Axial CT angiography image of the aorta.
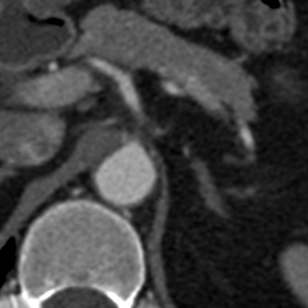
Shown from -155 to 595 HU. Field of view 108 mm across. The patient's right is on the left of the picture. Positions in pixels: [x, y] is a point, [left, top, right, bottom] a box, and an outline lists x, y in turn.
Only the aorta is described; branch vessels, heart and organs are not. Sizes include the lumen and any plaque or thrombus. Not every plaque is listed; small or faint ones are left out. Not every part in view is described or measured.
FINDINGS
Aorta [96, 144, 154, 204]: not aneurysmal, dissected or narrowed, measuring 23 by 18 mm.
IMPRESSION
No aneurysm, dissection or stenosis here.